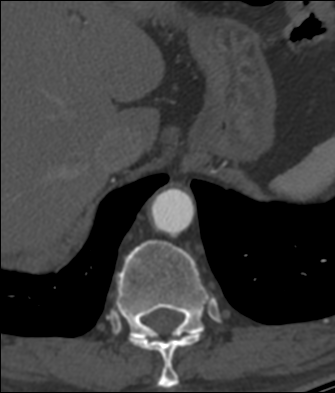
Transverse CT angiography image through the aorta.
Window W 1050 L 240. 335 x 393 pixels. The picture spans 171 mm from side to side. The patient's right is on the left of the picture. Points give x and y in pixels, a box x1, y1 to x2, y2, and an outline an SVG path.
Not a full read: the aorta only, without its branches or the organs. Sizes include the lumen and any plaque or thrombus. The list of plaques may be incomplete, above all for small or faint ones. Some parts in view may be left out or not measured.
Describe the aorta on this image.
Aorta x1=149 y1=190 x2=192 y2=231: no aneurysm, dissection or stenosis, diameter about 22 mm.